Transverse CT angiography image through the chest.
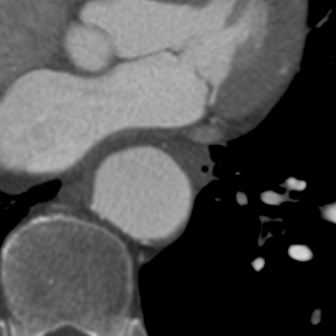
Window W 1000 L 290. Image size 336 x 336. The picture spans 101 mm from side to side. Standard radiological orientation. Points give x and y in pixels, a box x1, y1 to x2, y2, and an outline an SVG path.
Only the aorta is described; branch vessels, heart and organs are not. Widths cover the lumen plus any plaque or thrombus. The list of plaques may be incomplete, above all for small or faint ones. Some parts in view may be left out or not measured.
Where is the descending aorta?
x1=92 y1=146 x2=189 y2=243.
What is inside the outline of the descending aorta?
Lumen: about 400 HU.
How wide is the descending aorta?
Measuring 30 by 28 mm.
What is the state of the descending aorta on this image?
Not aneurysmal, dissected or narrowed.